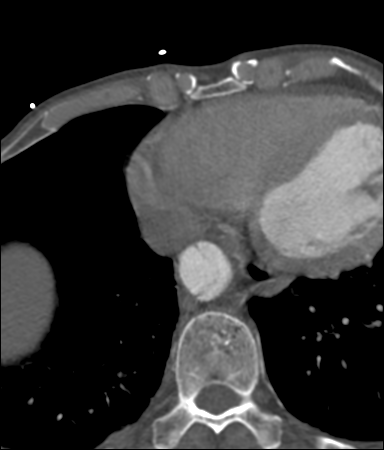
Axial CT angiography image of the chest.
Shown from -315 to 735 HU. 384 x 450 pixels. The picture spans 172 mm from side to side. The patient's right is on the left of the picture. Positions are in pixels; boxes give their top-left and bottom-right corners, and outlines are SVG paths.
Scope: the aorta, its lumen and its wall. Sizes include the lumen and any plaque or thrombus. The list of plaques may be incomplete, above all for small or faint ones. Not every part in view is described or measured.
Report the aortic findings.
Descending aorta outline M198 242L217 245L231 265L230 282L218 296L209 300H198L182 283L177 270L179 255L189 245Z: dissection, diameter about 25 mm. True lumen: outline M189 245H195L209 264V279L194 294L182 283L177 270L179 255Z, along the right wall. False lumen: (x=220, y=271), on the left side, near 430 HU.